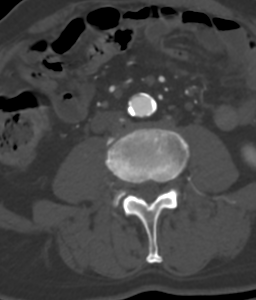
Axial CT angiogram image of the abdomen.
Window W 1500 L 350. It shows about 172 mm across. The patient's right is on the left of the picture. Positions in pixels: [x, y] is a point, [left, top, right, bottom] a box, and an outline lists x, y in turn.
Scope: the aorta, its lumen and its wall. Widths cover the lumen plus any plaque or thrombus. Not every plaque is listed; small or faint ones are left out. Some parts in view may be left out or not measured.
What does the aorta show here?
Abdominal aorta outline [140, 93, 145, 93, 153, 99, 155, 109, 147, 116, 135, 117, 129, 113, 129, 101, 134, 95]: no aneurysm, dissection or stenosis, measuring 19 by 16 mm. Contrast-filled lumen: outline [137, 97, 148, 99, 149, 110, 145, 113, 144, 117, 142, 115, 137, 115, 133, 108, 131, 101], near 630 HU. Calcified plaque: [132, 112], nearly circumferential.